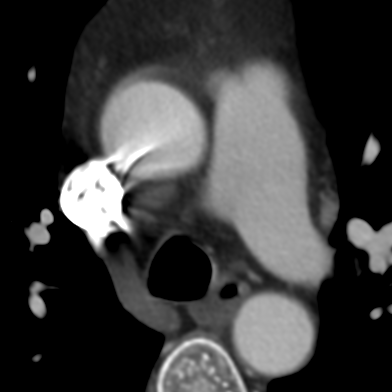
Transverse CT angiography image through the chest.
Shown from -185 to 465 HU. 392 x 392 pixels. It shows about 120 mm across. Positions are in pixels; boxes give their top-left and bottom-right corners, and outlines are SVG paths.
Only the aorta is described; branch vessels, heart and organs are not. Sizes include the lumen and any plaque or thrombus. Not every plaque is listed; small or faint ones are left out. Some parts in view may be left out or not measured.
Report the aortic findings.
Ascending aorta: x1=107 y1=85 x2=202 y2=174
- finding: no aneurysm, dissection or stenosis
- size: about 29 mm across
- patent lumen: about 300 HU
Descending thoracic aorta: x1=236 y1=296 x2=316 y2=371
- finding: single lumen, without aneurysm or stenosis
- size: measuring 25 by 23 mm
- patent lumen: near 260 HU